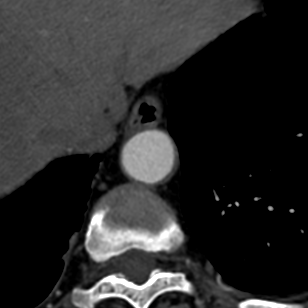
Transverse CT angiography image through the chest.
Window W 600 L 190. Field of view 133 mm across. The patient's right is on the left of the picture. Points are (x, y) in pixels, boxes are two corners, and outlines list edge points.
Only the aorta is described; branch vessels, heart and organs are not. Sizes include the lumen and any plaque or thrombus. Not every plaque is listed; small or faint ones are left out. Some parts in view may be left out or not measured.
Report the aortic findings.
Descending aorta (122, 131)-(177, 185): not aneurysmal, dissected or narrowed, about 24 mm across.